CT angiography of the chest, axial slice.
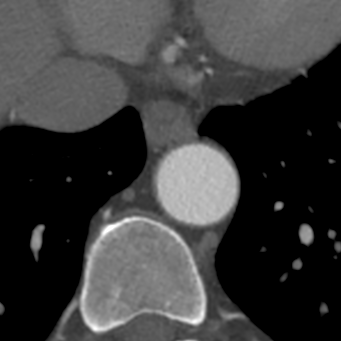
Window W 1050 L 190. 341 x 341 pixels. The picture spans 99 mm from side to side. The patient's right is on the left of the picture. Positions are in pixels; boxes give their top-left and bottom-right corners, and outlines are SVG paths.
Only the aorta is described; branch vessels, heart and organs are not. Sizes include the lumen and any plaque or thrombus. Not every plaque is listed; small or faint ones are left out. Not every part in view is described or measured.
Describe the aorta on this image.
[{"segment": "descending aorta", "location": "outline M184 144H204L218 151L235 172V201L216 222H184L172 217L158 198V168L172 149Z", "finding": "single lumen, without aneurysm or stenosis", "size": "about 24 mm across", "patent lumen": "about 420 HU"}]